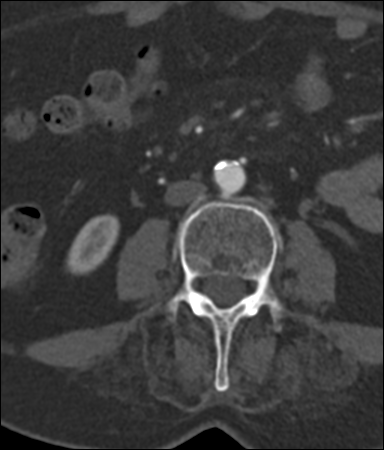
Axial CT angiogram image of the abdomen.
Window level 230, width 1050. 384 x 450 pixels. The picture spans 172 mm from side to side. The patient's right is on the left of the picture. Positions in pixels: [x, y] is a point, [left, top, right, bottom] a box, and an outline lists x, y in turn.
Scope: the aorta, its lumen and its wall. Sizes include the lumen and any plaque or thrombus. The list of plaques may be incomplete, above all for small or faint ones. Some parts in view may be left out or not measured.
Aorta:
Abdominal aorta [215, 162, 243, 192]: not aneurysmal, dissected or narrowed, measuring 15 by 13 mm. Patent lumen: about 430 HU. Wall calcification: [220, 166], on the right anterior side.
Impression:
No aneurysm, dissection or stenosis here. Atherosclerosis, with aortic wall calcification.